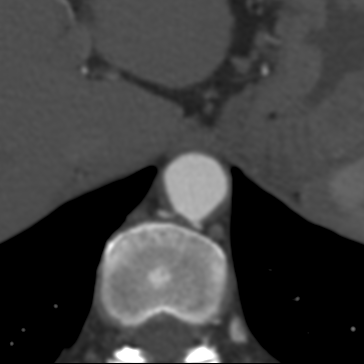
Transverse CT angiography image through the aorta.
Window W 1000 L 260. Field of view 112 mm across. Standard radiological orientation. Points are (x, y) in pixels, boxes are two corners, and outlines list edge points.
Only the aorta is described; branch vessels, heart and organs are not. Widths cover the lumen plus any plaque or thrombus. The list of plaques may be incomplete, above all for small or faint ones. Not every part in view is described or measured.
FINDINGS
Aorta (159, 153)-(228, 224): no aneurysm, dissection or stenosis, measuring 23 by 20 mm. Contrast-filled lumen: near 440 HU. Non-calcified plaque or thrombus: (163, 193), on the right side; (218, 212), on the left posterior side.
Impression:
No aneurysm, dissection or stenosis here. Atherosclerosis, with non-calcified plaque or thrombus.